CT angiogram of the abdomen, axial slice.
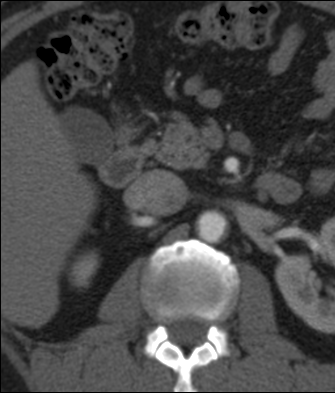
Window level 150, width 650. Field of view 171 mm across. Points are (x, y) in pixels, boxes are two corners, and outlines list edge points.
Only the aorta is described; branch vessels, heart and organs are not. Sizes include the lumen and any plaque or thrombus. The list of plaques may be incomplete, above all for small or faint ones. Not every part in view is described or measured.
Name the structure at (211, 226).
Lumen of the abdominal aorta.
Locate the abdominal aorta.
(195, 210)-(227, 241).
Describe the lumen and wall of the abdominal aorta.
Lumen: outline (205, 214) (217, 214) (223, 219) (222, 233) (215, 240) (209, 241) (200, 234) (200, 219). Non-calcified wall material: (197, 225), along the right wall, near 80 HU.
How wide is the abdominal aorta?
Measuring 17 by 16 mm.
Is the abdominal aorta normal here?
Not aneurysmal, dissected or narrowed.